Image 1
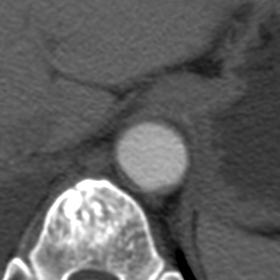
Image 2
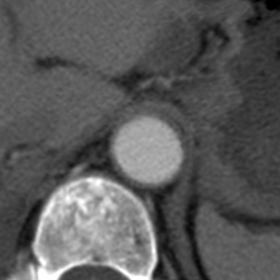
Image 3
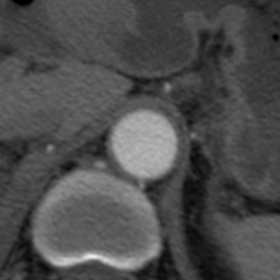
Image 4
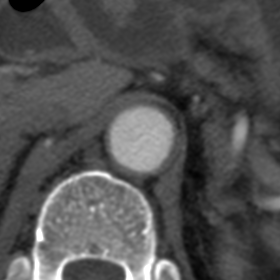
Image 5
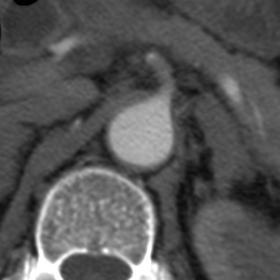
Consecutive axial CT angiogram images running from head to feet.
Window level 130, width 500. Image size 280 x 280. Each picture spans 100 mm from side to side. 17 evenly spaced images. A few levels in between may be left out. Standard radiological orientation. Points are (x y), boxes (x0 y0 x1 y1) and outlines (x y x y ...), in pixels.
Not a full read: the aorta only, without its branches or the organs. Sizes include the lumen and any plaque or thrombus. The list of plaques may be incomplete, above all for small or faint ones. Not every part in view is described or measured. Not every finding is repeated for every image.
Image 5. Aorta (110 101 173 165): no aneurysm, dissection or stenosis, diameter about 24 mm.
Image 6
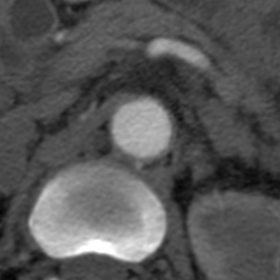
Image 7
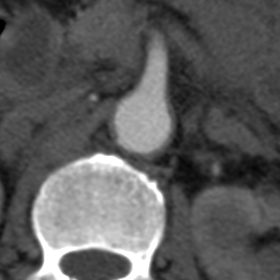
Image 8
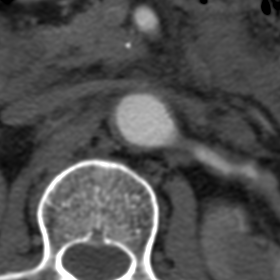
Image 7. Abdominal aorta (114 91 171 152): not aneurysmal, dissected or narrowed, about 22 mm across.
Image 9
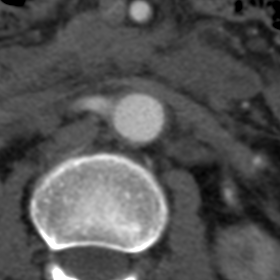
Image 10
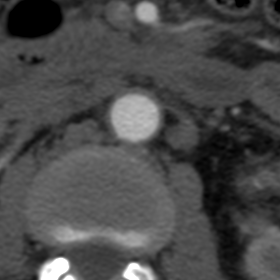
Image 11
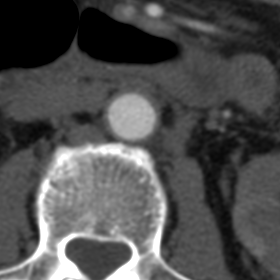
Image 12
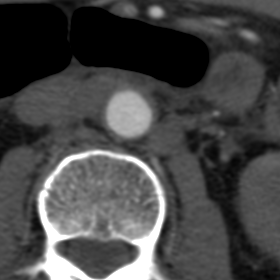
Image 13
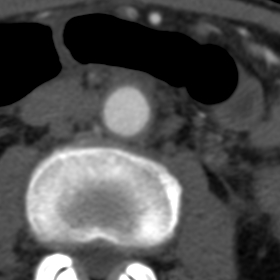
Image 13. Abdominal aorta (102 86 148 135): single lumen, without aneurysm or stenosis, diameter about 17 mm.
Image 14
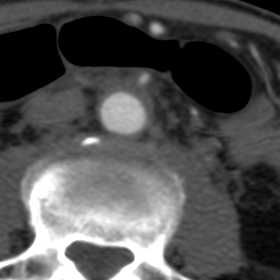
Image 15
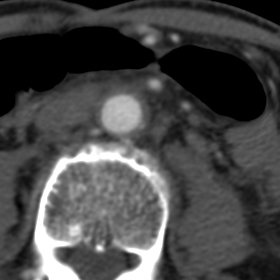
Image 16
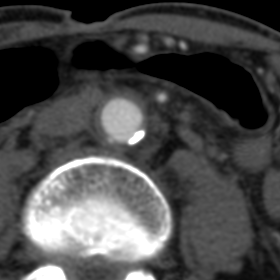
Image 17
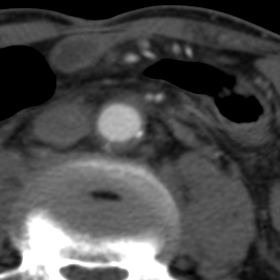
Image 14. Abdominal aorta (99 91 148 133): no aneurysm, dissection or stenosis, measuring 19 by 15 mm.
Conclusion:
No aneurysm, dissection or stenosis on these images. Atherosclerosis, with calcified plaque and non-calcified plaque or thrombus.